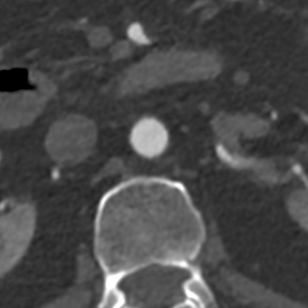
Axial CT angiogram image of the abdomen.
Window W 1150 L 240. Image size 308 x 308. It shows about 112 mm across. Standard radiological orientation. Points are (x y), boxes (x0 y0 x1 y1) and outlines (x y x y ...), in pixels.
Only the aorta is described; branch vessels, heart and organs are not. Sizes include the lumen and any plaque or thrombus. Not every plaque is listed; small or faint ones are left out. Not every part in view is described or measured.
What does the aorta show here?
Abdominal aorta (131 119 166 156): not aneurysmal, dissected or narrowed, about 14 mm across.